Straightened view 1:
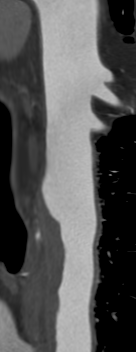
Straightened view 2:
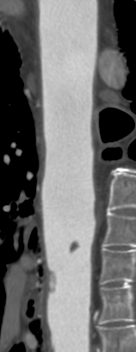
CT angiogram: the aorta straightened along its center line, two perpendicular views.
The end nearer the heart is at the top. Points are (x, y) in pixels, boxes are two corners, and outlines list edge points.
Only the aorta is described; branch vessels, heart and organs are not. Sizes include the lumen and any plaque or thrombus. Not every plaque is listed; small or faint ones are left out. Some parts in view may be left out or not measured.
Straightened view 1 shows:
Aorta from the ascending part to the arch (34, 0)-(112, 181): no aneurysm, dissection or stenosis.
Aorta from the arch to the descending thoracic part (37, 167)-(96, 351): non-enhancing thickening of the wall. Patent lumen: outline (89, 167) (93, 180) (96, 225) (91, 247) (93, 274) (88, 301) (90, 351) (57, 351) (56, 325) (60, 308) (58, 291) (62, 283) (66, 248) (61, 236) (60, 222) (51, 214) (46, 205) (42, 187) (44, 181) (46, 182) (55, 175). Wall thickening: outline (41, 195) (50, 214) (59, 222) (65, 248) (57, 291) (56, 351) (49, 351) (46, 346) (44, 314) (48, 302) (44, 299) (44, 267) (47, 255) (38, 212) (38, 197), about 60 HU.
Summary:
Non-enhancing wall thickening of the aortic arch and descending thoracic aorta.